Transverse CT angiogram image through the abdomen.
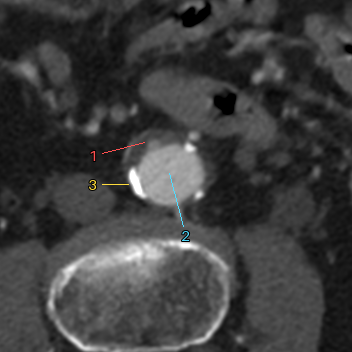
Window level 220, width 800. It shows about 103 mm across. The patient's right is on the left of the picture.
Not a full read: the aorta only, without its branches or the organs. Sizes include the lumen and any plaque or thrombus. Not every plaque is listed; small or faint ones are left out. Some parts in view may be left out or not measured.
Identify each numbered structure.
1. Non-calcified wall material in the abdominal aorta.
2. Contrast-filled lumen of the abdominal aorta.
3. Calcified plaque in the abdominal aorta.
No aneurysm, dissection or stenosis here. Atherosclerosis, with calcified plaque and non-calcified plaque or thrombus.